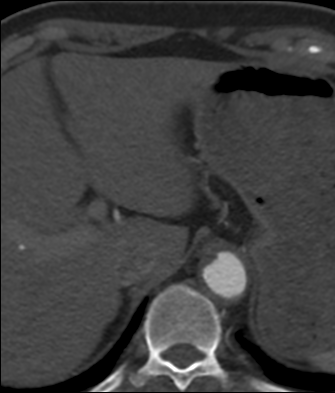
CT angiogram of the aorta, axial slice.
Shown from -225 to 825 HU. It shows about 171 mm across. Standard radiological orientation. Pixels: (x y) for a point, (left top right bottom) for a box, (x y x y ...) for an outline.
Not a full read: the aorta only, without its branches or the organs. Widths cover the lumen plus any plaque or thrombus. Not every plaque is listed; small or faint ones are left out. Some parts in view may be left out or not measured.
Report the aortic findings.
[{"segment": "aorta", "location": "(199 245 249 302)", "finding": "no aneurysm, dissection or stenosis", "size": "diameter about 28 mm", "patent lumen": "outline (221 252 233 254 243 266 245 275 244 288 238 294 229 297 212 290 203 277 203 269), about 450 HU", "non-calcified plaque or thrombus": "(209 257), along the anterior wall; (210 293), along the right posterior wall"}]